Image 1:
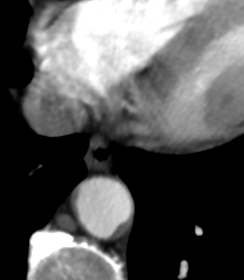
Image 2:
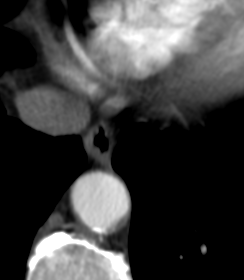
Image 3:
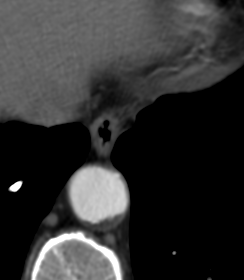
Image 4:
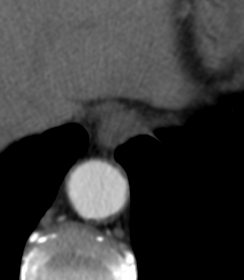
Consecutive axial CT angiogram images running from head to feet.
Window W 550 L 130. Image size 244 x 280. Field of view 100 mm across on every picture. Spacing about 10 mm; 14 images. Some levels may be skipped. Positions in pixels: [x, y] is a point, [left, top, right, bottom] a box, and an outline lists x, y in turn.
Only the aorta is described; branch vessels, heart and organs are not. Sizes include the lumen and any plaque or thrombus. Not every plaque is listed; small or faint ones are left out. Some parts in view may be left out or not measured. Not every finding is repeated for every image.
Image 2. Aorta outline [90, 174, 112, 175, 123, 185, 127, 194, 128, 208, 123, 222, 105, 233, 87, 230, 74, 208, 72, 192, 75, 182]: single lumen, without aneurysm or stenosis, 26 x 23 mm. Wall calcification: [97, 229], on the posterior side.
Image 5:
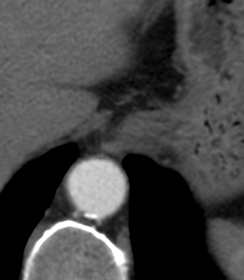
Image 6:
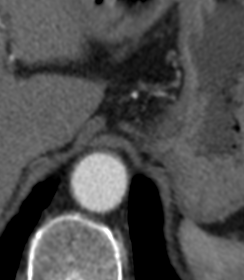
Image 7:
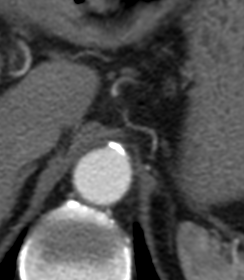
Image 7. Aorta outline [109, 142, 115, 142, 125, 151, 130, 164, 130, 180, 118, 199, 108, 204, 96, 204, 86, 199, 77, 189, 74, 182, 75, 169, 89, 152, 102, 149]: single lumen, without aneurysm or stenosis, diameter about 24 mm. Wall calcification: [114, 145], on the anterior side.
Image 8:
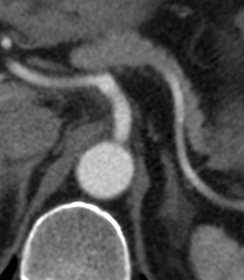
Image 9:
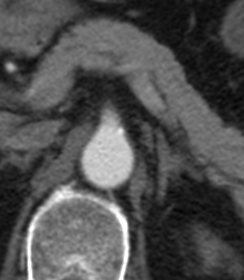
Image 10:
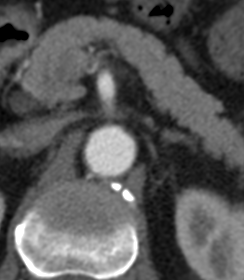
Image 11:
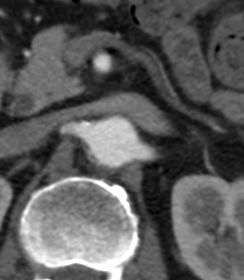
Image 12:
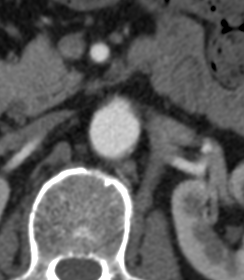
Image 8. Abdominal aorta outline [102, 142, 116, 142, 132, 159, 132, 175, 128, 184, 109, 197, 91, 194, 79, 181, 80, 159]: single lumen, without aneurysm or stenosis, about 22 mm across.
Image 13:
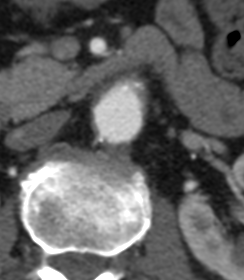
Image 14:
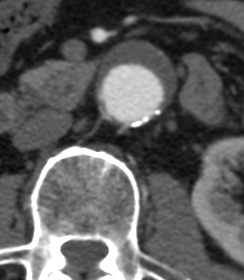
Image 14. Abdominal aorta outline [130, 41, 140, 41, 156, 48, 168, 58, 174, 72, 172, 101, 163, 105, 141, 125, 134, 127, 127, 127, 113, 117, 105, 117, 97, 109, 98, 96, 103, 86, 100, 64, 110, 51]: aneurysm, about 33 mm across. Lumen: [130, 92], on the right posterior side. Non-calcified wall material: [147, 56], on the anterior side. Wall calcification: [135, 124], on the posterior side.
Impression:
Aneurysm of the abdominal aorta, seen on image 14, widest on image 14 (short axis about 31 mm). Calcified and non-calcified wall material.